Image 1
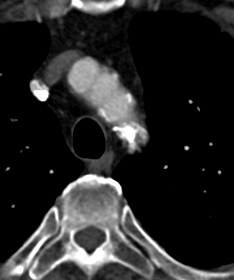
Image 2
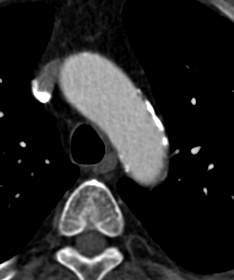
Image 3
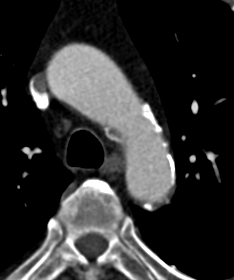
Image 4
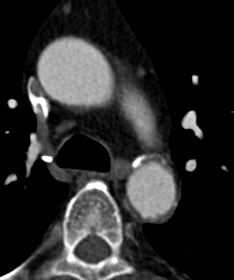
Consecutive axial CT angiography images running from head to feet.
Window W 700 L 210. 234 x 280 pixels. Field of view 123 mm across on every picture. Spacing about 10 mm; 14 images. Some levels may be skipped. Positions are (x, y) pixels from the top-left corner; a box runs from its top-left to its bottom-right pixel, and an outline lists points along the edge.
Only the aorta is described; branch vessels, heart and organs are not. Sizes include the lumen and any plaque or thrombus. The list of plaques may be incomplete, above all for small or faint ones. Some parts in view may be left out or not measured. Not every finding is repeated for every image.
Image 3. Aortic arch outline (70, 44) (84, 44) (103, 53) (152, 112) (177, 173) (176, 193) (163, 207) (141, 209) (125, 198) (121, 189) (121, 173) (127, 161) (125, 147) (109, 139) (98, 121) (51, 91) (47, 79) (49, 63) (57, 52): not aneurysmal, dissected or narrowed, seen along its length, about 32 mm in width. Non-calcified plaque or thrombus: (161, 204); (172, 192). Calcified plaque: (147, 206); (149, 115); (172, 164).
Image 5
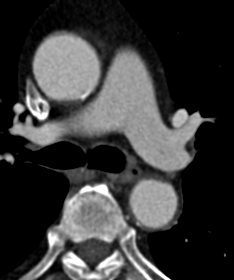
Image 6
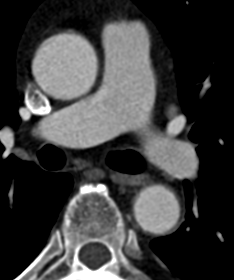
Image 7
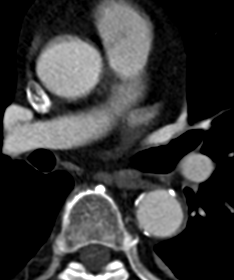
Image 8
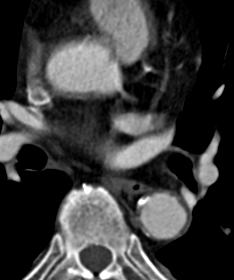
Image 7. Ascending aorta (37, 38)-(101, 97): single lumen, without aneurysm or stenosis, diameter about 32 mm. Descending thoracic aorta (134, 187)-(184, 236): no aneurysm, dissection or stenosis, about 27 mm across. Calcified plaque: (137, 201), on the right anterior side; (146, 233), on the right posterior side; (171, 192), along the left anterior wall.
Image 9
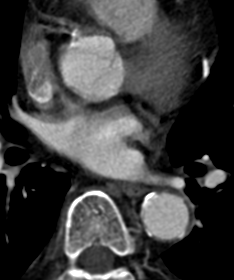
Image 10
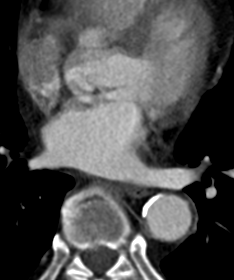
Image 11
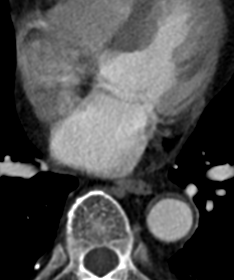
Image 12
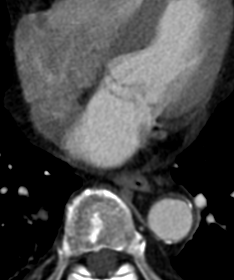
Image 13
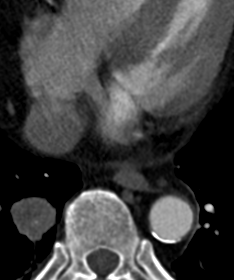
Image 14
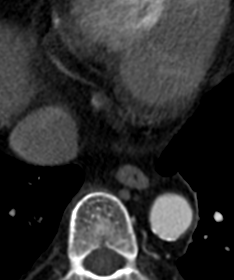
Image 12. Descending thoracic aorta (143, 190)-(199, 246): single lumen, without aneurysm or stenosis, diameter about 30 mm. Lumen: (170, 219). Non-calcified plaque or thrombus: (173, 195), around most of the circumference. Calcified plaque: (190, 205), on the left anterior side.
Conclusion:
Mild dilatation of the descending thoracic aorta, seen on image 9. Borderline calibre of the ascending aorta, seen from images 4 to 5. No dissection or stenosis on these images. Atherosclerosis, with calcified plaque and non-calcified plaque or thrombus.